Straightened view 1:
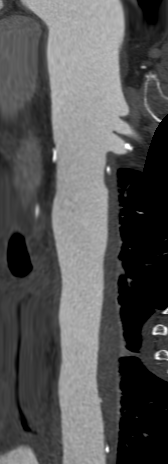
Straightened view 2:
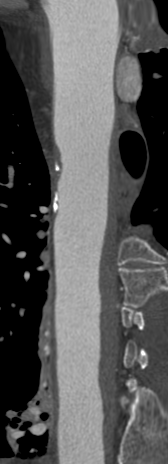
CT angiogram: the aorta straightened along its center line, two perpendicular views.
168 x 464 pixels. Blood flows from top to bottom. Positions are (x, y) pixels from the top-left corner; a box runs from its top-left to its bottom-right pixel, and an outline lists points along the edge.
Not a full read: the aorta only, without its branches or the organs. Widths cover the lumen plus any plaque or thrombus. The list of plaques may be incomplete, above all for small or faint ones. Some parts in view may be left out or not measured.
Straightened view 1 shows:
Ascending aorta (24, 0)-(127, 112): no dissection or stenosis seen. Non-calcified wall material: (122, 54).
Aorta from the arch to the descending thoracic part (48, 97)-(128, 463): non-enhancing wall thickening beside the lumen. Lumen: outline (111, 97) (123, 97) (128, 111) (119, 116) (127, 124) (125, 131) (111, 132) (123, 140) (121, 150) (107, 150) (102, 167) (107, 232) (95, 383) (105, 463) (64, 463) (59, 394) (63, 281) (52, 221) (59, 179) (52, 113). Wall thickening: (57, 328); (59, 438); (107, 346). Wall calcification: (54, 157); (107, 449).
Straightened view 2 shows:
Ascending aorta (44, 0)-(119, 104): no dissection or stenosis seen.
Aorta from the arch to the descending thoracic part (49, 100)-(118, 463): non-enhancing wall thickening beside the lumen. Lumen: (84, 179). Wall thickening: (55, 382); (108, 319). Wall calcification: (55, 206); (57, 168).
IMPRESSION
Non-enhancing wall thickening of the aortic arch and descending aorta. Calcified and non-calcified wall material.